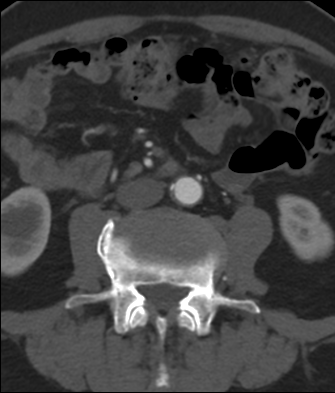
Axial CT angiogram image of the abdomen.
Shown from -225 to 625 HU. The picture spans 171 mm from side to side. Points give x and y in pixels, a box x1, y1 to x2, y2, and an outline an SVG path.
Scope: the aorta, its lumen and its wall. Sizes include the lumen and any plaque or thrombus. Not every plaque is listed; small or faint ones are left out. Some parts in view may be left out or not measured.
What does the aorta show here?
[{"segment": "abdominal aorta", "location": "x1=172 y1=176 x2=201 y2=205", "finding": "single lumen, without aneurysm or stenosis", "size": "diameter about 15 mm", "patent lumen": "outline M186 177L194 179L201 188V194L192 203L180 201L176 197L174 189L177 181Z"}]